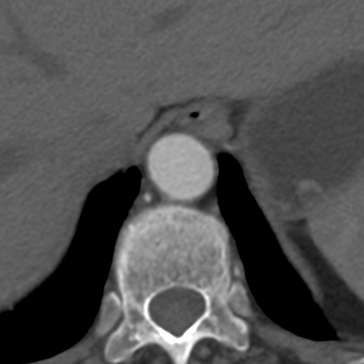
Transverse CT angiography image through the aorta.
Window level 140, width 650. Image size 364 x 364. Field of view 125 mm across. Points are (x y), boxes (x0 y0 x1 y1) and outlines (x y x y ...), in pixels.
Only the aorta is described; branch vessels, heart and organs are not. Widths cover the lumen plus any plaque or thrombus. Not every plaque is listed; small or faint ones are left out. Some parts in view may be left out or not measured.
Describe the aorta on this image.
Aorta (150 136 211 197): no aneurysm, dissection or stenosis, about 21 mm across.